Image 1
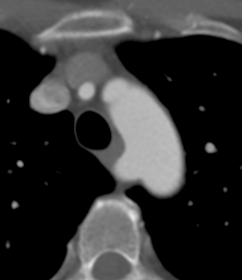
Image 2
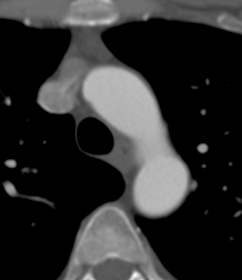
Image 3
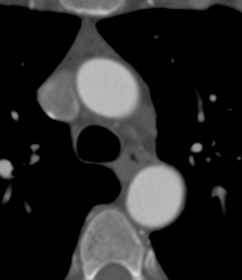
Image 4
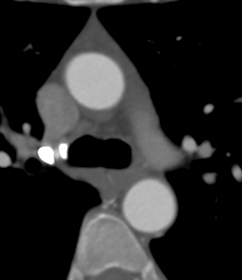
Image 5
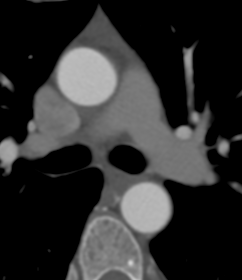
CT angiogram of the aorta, axial stack going downward.
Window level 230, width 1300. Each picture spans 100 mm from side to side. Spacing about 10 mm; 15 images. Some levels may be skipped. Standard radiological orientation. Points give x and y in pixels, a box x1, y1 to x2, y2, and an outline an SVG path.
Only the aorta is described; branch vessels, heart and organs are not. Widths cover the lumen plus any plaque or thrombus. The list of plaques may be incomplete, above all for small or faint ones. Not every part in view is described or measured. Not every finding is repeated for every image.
Image 1. Aortic arch x1=103 y1=78 x2=180 y2=194: unremarkable, seen along its length, about 24 mm in width.
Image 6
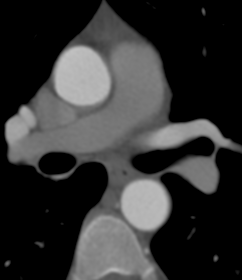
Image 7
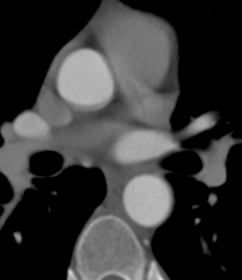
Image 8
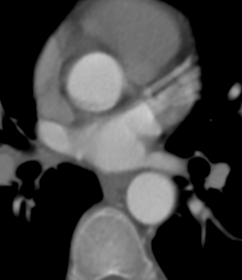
Image 7. Ascending aorta x1=58 y1=49 x2=112 y2=108: unremarkable, measuring 25 by 23 mm. Descending thoracic aorta x1=123 y1=174 x2=171 y2=225: normal, measuring 22 by 20 mm.
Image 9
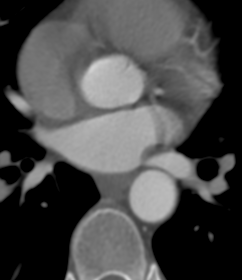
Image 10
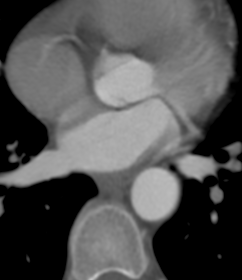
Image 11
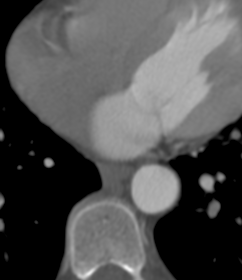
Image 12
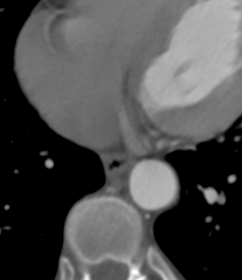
Image 11. Descending thoracic aorta x1=131 y1=166 x2=177 y2=212: normal, measuring 20 by 19 mm.
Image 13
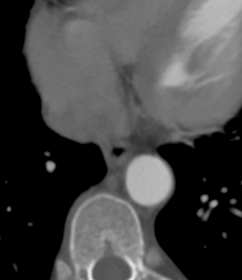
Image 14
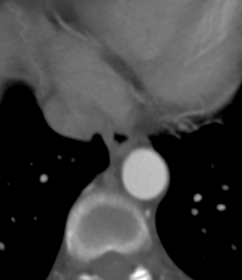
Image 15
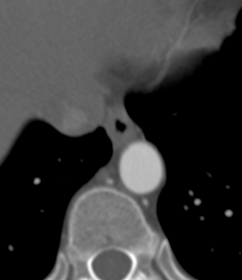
Image 15. Aorta x1=120 y1=142 x2=161 y2=193: normal, short axis about 17 mm (oblique cut).
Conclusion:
Normal aorta on these images.